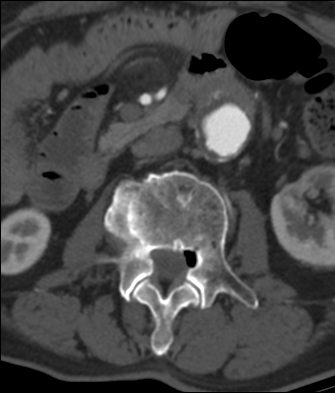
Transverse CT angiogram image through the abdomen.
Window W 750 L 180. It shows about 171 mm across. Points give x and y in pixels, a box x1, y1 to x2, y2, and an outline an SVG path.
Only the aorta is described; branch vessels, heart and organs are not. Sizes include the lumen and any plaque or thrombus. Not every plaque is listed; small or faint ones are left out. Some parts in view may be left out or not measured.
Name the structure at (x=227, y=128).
Lumen of the abdominal aorta.
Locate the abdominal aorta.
Outline M220 84L241 85L253 96L257 104V119L248 140L224 163L209 158L194 139L195 112L204 96Z.
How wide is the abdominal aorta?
Measuring 41 by 31 mm.
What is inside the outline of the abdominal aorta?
Lumen: outline M223 105L240 107L249 123L248 134L240 146L227 155H220L212 148H208V137L204 128L207 117Z, on the posterior side. Non-calcified plaque or thrombus: (x=242, y=97), along the anterior wall, near 70 HU.
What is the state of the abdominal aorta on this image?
Aneurysmal.